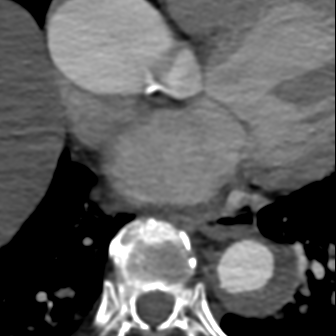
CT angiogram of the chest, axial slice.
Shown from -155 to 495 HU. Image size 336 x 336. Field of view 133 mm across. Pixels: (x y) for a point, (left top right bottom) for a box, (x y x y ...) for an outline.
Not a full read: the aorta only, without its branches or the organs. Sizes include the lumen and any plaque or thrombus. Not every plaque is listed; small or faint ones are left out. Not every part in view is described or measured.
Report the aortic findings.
Descending aorta (214 237 298 316): non-enhancing thickening of the wall, measuring 34 by 31 mm. Patent lumen: (245 266), on the right anterior side, 45% of the cross-section, about 310 HU. Wall thickening: (270 294), along the left posterior wall.